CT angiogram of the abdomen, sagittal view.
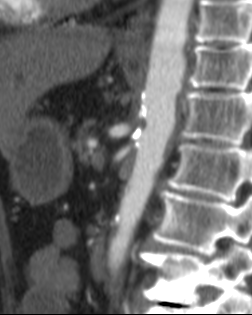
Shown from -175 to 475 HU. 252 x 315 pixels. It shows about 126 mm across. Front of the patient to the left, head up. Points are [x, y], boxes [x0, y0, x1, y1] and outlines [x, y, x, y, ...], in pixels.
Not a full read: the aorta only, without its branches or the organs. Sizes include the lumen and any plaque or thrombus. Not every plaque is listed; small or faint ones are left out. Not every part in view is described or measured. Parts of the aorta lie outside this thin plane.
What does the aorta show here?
Aorta from the descending thoracic part to the abdominal part: outline [164, 0, 190, 0, 193, 10, 185, 38, 189, 61, 182, 71, 181, 109, 173, 110, 161, 164, 122, 256, 113, 262, 112, 243, 120, 229, 116, 218, 138, 151, 132, 136, 138, 128, 147, 127, 146, 119, 138, 119, 139, 110]
- finding: no aneurysm, dissection or stenosis
- size: greatest width here about 18 mm
- non-calcified wall material: [178, 105]; [185, 53]; [189, 22]
- calcified plaque: [137, 133]; [143, 96]; [144, 112]